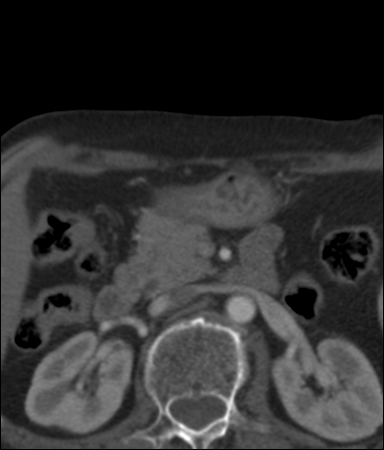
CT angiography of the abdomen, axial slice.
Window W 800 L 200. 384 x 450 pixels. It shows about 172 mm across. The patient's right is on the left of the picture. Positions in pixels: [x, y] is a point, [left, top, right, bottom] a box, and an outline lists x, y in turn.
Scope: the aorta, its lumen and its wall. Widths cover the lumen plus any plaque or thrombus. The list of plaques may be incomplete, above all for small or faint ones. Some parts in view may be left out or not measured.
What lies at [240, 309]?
Contrast-filled lumen of the abdominal aorta.
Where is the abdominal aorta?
Outline [234, 297, 243, 297, 252, 304, 252, 314, 246, 320, 236, 320, 230, 316, 230, 301].
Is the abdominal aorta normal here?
Not aneurysmal, dissected or narrowed.
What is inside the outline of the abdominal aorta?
Contrast-filled lumen: near 270 HU.
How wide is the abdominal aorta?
Measuring 11 by 10 mm.